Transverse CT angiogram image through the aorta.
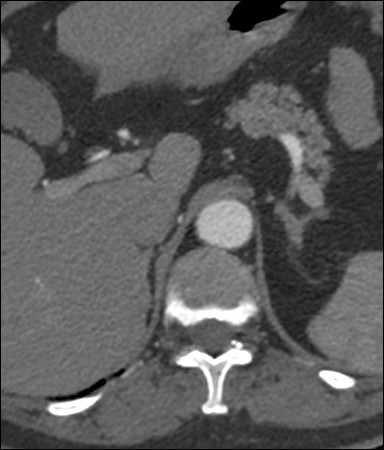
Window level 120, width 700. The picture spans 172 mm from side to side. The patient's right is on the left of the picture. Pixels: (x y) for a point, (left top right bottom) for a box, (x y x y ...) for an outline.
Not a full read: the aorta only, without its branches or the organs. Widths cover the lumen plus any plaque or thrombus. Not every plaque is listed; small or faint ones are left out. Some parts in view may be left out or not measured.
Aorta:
Aorta (198 200 251 246): no aneurysm, dissection or stenosis, measuring 24 by 21 mm. Lumen: about 260 HU.
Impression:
No aneurysm, dissection or stenosis here.